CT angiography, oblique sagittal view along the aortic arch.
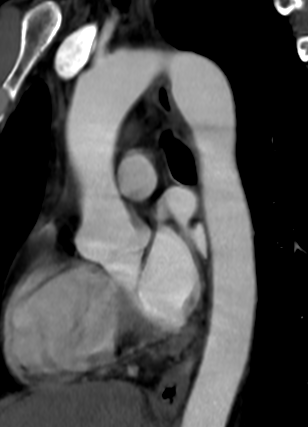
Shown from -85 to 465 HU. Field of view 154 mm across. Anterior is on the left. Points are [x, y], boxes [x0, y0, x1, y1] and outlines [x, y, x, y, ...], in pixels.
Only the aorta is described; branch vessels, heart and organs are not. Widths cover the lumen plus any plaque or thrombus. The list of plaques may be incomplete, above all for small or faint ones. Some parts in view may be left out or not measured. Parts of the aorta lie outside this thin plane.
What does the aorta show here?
Aorta from the ascending part to the descending thoracic part outline [121, 49, 202, 56, 229, 89, 231, 152, 249, 223, 254, 294, 246, 359, 224, 426, 182, 426, 211, 327, 214, 259, 199, 149, 164, 68, 130, 104, 115, 137, 113, 180, 131, 225, 84, 225, 86, 195, 68, 148, 69, 109, 78, 79, 96, 54]: unremarkable, greatest width here about 28 mm.